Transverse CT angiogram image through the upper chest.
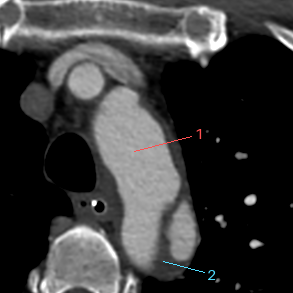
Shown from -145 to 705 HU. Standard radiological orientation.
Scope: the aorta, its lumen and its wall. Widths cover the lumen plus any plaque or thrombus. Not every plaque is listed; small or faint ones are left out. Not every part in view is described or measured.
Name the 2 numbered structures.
1. True lumen of the aortic arch.
2. Non-calcified plaque or thrombus in the aortic arch.
Dissection in part of the aortic arch.